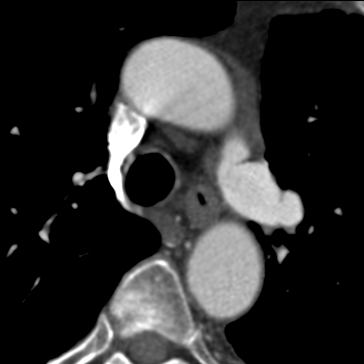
Axial CT angiogram image of the chest.
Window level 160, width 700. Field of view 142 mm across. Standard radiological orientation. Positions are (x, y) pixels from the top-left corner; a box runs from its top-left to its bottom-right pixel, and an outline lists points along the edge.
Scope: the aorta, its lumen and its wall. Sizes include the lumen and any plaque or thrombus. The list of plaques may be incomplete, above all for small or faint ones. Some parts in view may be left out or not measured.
Findings:
Ascending aorta (124, 40)-(231, 128): single lumen, without aneurysm or stenosis, short axis about 32 mm (oblique cut).
Descending aorta (182, 223)-(266, 320): mild dilatation, short axis about 32 mm (oblique cut). Non-calcified plaque or thrombus: (185, 263), on the right side; (263, 261), on the left side.
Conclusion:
Mild dilatation of the descending aorta. Atherosclerosis, with non-calcified plaque or thrombus.